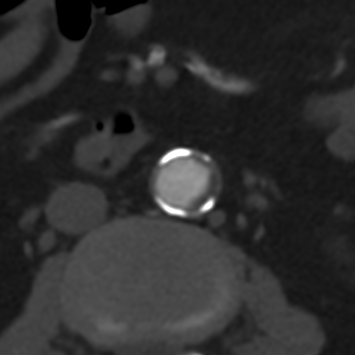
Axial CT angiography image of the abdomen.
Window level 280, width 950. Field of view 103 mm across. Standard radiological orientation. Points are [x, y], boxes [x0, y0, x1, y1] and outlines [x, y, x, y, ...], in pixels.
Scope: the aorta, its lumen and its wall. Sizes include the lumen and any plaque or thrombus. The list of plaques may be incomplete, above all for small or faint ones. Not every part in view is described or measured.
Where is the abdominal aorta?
Outline [174, 149, 200, 151, 218, 169, 218, 193, 204, 212, 177, 217, 165, 212, 153, 196, 155, 167, 165, 153].
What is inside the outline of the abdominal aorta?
Patent lumen: outline [191, 157, 205, 162, 209, 170, 207, 191, 188, 209, 169, 205, 155, 196, 157, 167], about 340 HU. Non-calcified plaque or thrombus: outline [211, 162, 218, 169, 218, 193, 214, 197, 207, 194], on the left side, near 30 HU. Calcified plaque: [171, 210], along the right posterior wall; [175, 153], along the anterior wall; [208, 205], on the left posterior side.
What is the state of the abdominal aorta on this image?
Not aneurysmal, dissected or narrowed.
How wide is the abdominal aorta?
Diameter about 20 mm.